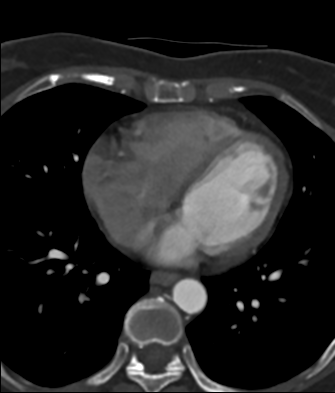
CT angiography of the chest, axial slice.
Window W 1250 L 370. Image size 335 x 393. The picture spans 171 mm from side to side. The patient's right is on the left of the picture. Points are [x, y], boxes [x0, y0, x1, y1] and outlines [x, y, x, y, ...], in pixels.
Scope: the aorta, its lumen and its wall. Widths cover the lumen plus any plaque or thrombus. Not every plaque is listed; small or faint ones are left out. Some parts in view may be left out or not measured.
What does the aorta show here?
[{"segment": "descending aorta", "location": "[173, 279, 205, 312]", "finding": "normal", "size": "measuring 19 by 16 mm", "patent lumen": "about 600 HU"}]